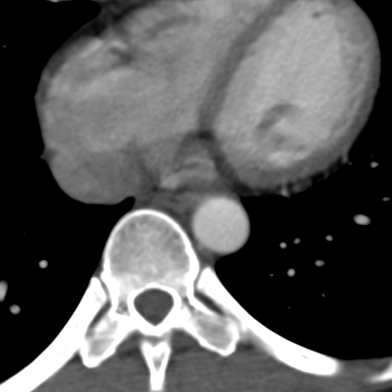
Transverse CT angiogram image through the chest.
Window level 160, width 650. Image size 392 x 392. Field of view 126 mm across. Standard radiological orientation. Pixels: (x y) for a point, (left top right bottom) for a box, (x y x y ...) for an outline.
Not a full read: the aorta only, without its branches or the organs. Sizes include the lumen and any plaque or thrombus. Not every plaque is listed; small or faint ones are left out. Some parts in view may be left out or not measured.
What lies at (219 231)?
Patent lumen of the descending thoracic aorta.
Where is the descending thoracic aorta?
Outline (209 197 234 201 245 216 245 238 233 250 213 250 194 233 194 215).
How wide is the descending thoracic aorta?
18 x 17 mm.
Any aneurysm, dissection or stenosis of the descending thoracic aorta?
Unremarkable.
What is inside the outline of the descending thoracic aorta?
Patent lumen: near 290 HU.